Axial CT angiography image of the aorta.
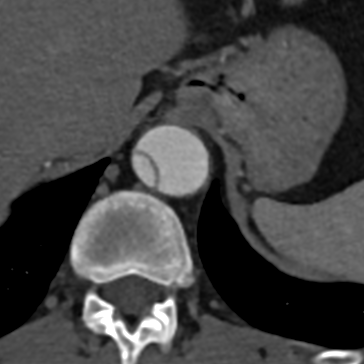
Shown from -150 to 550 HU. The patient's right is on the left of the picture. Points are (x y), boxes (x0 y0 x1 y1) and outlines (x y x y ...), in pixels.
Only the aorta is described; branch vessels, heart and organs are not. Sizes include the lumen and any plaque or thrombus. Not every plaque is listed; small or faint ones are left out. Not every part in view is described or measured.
FINDINGS
Aorta (132 124 207 197): dissection. True lumen: outline (135 147 154 163 155 188 147 186 132 167 132 149), on the right side, near 290 HU. False lumen: (177 157), about 290 HU.
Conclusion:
Dissection of the aorta.